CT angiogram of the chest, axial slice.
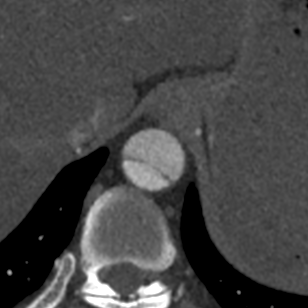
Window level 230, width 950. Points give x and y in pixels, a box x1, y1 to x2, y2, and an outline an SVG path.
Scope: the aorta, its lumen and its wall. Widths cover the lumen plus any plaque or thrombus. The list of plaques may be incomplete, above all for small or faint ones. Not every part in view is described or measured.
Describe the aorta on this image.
[{"segment": "descending aorta", "location": "outline M143 130H163L169 133L184 155L182 170L177 179H172L168 186L157 190H153L142 179L129 177L122 166L124 146L131 137Z", "finding": "dissection, with two lumens", "true lumen": "(x=148, y=175), on the right posterior side, near 370 HU", "false lumen": "outline M143 130H163L177 141L184 155L182 170L177 179H170L168 175L142 164L140 160L136 162L130 156L127 160L124 159V146L131 137Z, on the left anterior side, about 300 HU"}]